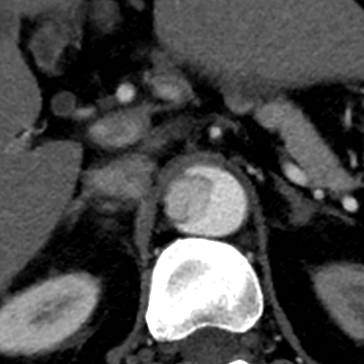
Axial CT angiogram image of the aorta.
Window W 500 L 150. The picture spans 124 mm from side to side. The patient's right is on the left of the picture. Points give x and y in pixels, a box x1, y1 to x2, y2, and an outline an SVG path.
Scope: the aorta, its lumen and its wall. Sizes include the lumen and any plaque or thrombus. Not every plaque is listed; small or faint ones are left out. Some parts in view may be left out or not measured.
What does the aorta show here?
Aorta: x1=168 y1=167 x2=246 y2=235
- finding: dissected, with a true and a false lumen
- size: measuring 27 by 24 mm
- true lumen: outline M195 178L202 180L211 193L207 213L193 223L188 222L185 209L183 218L171 217L168 195L172 187L181 180L191 182Z, on the right side, near 210 HU
- false lumen: (x=227, y=207), on the left side, about 280 HU